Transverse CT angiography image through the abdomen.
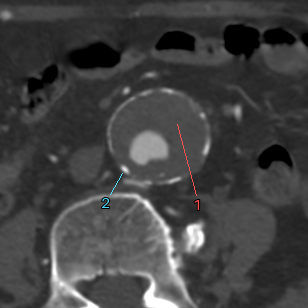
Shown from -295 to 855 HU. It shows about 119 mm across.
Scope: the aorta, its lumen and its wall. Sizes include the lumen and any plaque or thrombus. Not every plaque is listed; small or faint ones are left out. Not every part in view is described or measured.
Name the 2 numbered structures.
1. Non-calcified wall material in the abdominal aorta.
2. Wall calcification in the abdominal aorta.
Aneurysm of the abdominal aorta. Calcified plaque and non-calcified plaque or thrombus.